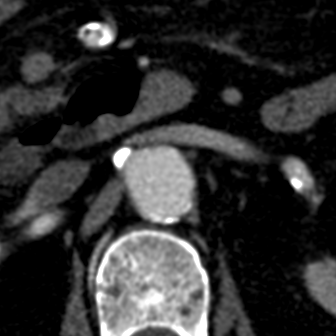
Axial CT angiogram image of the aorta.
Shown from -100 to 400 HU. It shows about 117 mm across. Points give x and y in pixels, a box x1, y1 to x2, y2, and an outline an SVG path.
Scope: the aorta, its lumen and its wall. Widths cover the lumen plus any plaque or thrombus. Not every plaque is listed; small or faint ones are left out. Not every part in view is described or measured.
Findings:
Aorta x1=126 y1=146 x2=192 y2=222: mild dilatation, measuring 28 by 23 mm. Contrast-filled lumen: near 240 HU.
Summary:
Mild dilatation of the aorta.